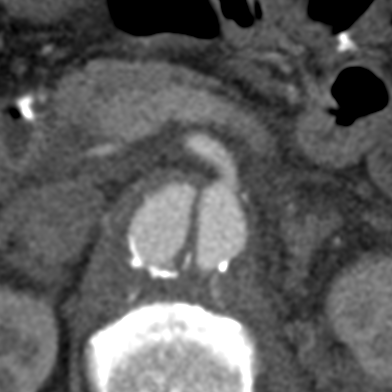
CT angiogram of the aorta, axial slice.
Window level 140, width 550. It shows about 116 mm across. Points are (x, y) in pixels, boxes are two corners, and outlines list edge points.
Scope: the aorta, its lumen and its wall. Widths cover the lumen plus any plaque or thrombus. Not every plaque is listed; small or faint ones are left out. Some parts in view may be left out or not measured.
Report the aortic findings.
Aorta (118, 171)-(244, 286): dissected, with a true and a false lumen, diameter about 36 mm. True lumen: outline (219, 180) (233, 186) (244, 220) (244, 244) (231, 258) (221, 256) (214, 268) (203, 270) (198, 265) (202, 192), along the left wall, about 250 HU. False lumen: outline (183, 184) (189, 185) (194, 195) (181, 244) (181, 265) (168, 277) (151, 277) (127, 256) (132, 219) (146, 198) (160, 194) (169, 185), on the right side, about 240 HU. Non-calcified wall material: outline (180, 171) (214, 180) (201, 192) (197, 244) (183, 243) (195, 190) (185, 182) (174, 184) (171, 179) (162, 191) (144, 199) (131, 226) (124, 231) (126, 249) (122, 251) (118, 217) (125, 199) (144, 180), on the right anterior side; outline (193, 256) (202, 271) (216, 269) (218, 273) (200, 284) (174, 284) (173, 278) (186, 270), on the posterior side. Calcified plaque: (222, 266), along the left posterior wall.